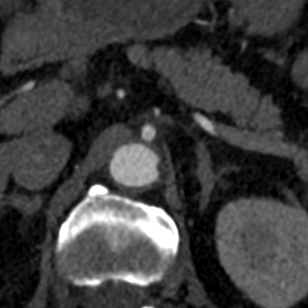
Transverse CT angiogram image through the aorta.
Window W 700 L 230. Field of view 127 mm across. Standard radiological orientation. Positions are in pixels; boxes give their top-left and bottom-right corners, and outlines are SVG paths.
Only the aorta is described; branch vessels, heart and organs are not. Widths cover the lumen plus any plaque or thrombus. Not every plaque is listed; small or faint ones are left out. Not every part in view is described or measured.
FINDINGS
Aorta outline M130 143H143L156 155V178L148 184L127 186L119 183L110 173L113 153Z: not aneurysmal, dissected or narrowed, 20 x 18 mm. Contrast-filled lumen: about 340 HU.
Summary:
No aneurysm, dissection or stenosis here.